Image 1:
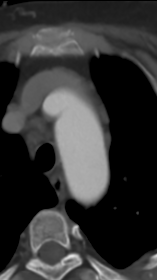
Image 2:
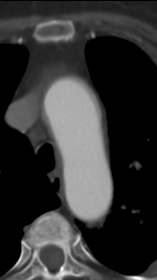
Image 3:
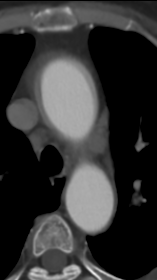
CT angiography of the aorta, axial stack going downward.
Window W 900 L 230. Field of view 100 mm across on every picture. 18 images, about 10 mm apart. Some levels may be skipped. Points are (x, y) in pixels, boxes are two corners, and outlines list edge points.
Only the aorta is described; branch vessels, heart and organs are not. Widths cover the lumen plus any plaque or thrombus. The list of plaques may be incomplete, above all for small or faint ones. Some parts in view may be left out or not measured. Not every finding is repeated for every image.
Image 1. Aortic arch (56, 98)-(106, 199): not aneurysmal, dissected or narrowed, cut lengthwise, about 27 mm wide.
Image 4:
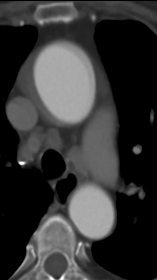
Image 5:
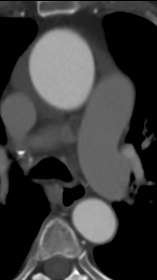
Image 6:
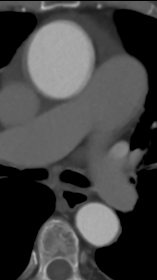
Image 6. Ascending aorta (28, 24)-(88, 96): mild dilatation, about 43 mm across. Descending thoracic aorta (78, 204)-(117, 244): single lumen, without aneurysm or stenosis, 28 x 23 mm.
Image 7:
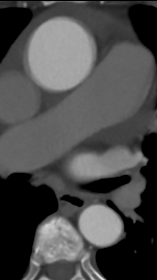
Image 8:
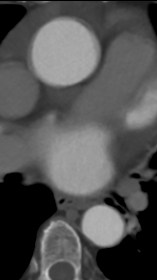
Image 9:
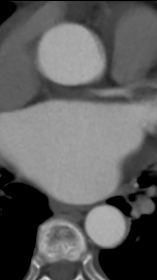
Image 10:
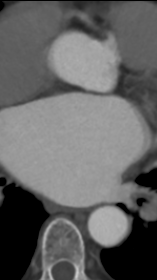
Image 9. Proximal ascending aorta (40, 25)-(99, 82): slightly wide (borderline), with no dissection or stenosis, about 38 mm across. Descending thoracic aorta (86, 207)-(123, 245): single lumen, without aneurysm or stenosis, diameter about 25 mm.
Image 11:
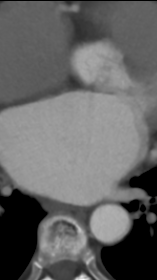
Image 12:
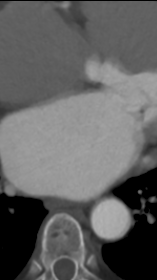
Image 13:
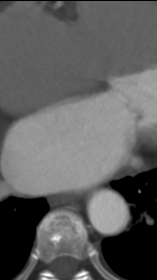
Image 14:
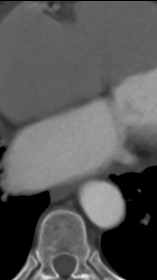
Image 14. Descending thoracic aorta (82, 184)-(121, 225): single lumen, without aneurysm or stenosis, short axis about 24 mm (oblique cut).
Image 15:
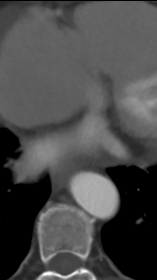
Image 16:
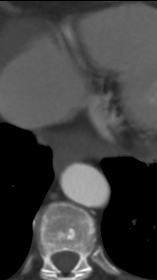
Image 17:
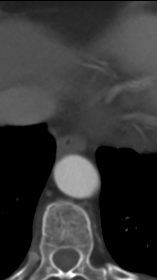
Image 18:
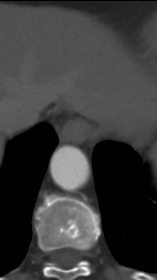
Image 18. Aorta (52, 147)-(86, 188): no aneurysm, dissection or stenosis, measuring 27 by 22 mm.
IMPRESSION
Mild dilatation of the ascending aorta, seen from images 6 to 8. No dissection or stenosis on these images.